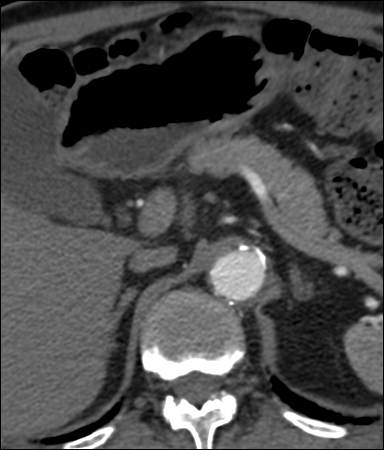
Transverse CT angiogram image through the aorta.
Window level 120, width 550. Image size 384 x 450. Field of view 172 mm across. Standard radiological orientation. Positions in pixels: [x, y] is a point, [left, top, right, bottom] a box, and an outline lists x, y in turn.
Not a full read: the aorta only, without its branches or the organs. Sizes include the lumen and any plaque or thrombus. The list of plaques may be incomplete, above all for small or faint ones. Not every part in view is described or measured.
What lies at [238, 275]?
Patent lumen of the aorta.
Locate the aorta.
[212, 245, 266, 299].
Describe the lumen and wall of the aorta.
Patent lumen: near 250 HU. Wall calcification: [243, 247], on the anterior side; [262, 257], on the left anterior side.
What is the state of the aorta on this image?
Not aneurysmal, dissected or narrowed.
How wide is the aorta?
About 24 mm across.